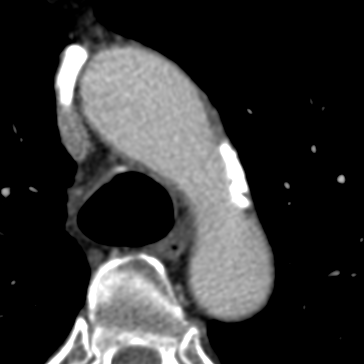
Transverse CT angiogram image through the upper chest.
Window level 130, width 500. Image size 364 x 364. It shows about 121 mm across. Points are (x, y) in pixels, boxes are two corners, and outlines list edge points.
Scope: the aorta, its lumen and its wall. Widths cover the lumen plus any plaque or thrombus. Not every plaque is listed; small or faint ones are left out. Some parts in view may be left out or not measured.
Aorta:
Aortic arch outline (112, 48) (143, 50) (171, 64) (215, 108) (235, 138) (255, 205) (253, 225) (268, 260) (268, 285) (252, 309) (215, 315) (200, 302) (192, 286) (198, 235) (186, 193) (171, 178) (118, 149) (85, 115) (81, 72) (100, 52): no aneurysm, dissection or stenosis, seen along its length, about 32 mm in width. Non-calcified wall material: (217, 126); (250, 214). Calcified plaque: (239, 185).
Conclusion:
No aneurysm, dissection or stenosis here. Atherosclerosis, with calcified and non-calcified wall material.